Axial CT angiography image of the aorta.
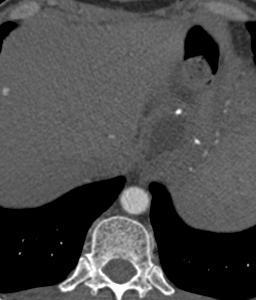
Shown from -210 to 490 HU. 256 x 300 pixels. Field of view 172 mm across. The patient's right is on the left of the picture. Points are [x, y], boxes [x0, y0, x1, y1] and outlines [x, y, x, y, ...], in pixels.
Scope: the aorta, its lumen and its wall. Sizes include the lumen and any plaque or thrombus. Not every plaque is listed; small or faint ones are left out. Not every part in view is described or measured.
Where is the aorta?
[121, 187, 148, 213].
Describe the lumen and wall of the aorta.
Contrast-filled lumen: about 280 HU.
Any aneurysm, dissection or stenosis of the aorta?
No aneurysm, dissection or stenosis.
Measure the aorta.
About 19 mm across.